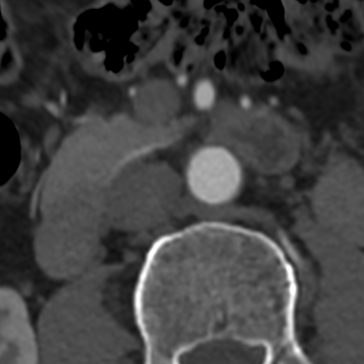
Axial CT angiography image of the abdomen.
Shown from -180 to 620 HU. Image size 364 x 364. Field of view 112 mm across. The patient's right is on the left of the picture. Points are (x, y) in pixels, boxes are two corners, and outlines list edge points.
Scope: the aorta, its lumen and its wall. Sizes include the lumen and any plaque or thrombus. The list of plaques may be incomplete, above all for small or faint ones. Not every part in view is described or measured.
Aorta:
Abdominal aorta (190, 148)-(237, 200): not aneurysmal, dissected or narrowed, diameter about 16 mm. Lumen: about 340 HU.
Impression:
No aneurysm, dissection or stenosis here.